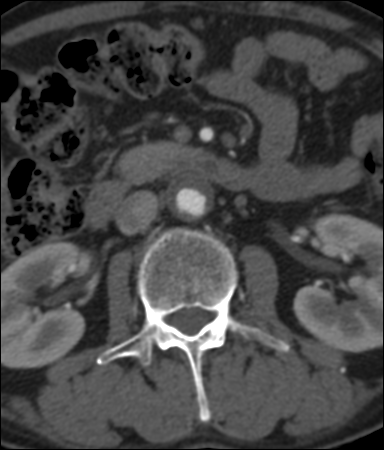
CT angiogram of the abdomen, axial slice.
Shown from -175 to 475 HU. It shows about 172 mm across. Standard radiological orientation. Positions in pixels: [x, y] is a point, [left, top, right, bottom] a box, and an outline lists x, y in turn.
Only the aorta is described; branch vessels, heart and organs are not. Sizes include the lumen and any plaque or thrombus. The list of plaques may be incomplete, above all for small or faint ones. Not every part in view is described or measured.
Findings:
Abdominal aorta [168, 176, 212, 219]: narrowed lumen (stenosis), diameter about 20 mm. Lumen: outline [182, 189, 192, 189, 204, 196, 202, 213, 195, 215, 179, 208, 177, 195], taking 35% of the vessel's area. Non-calcified plaque or thrombus: [195, 183], nearly circumferential, near 30 HU.
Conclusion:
Stenosis of the abdominal aorta.